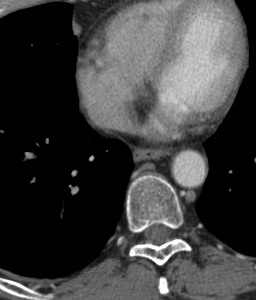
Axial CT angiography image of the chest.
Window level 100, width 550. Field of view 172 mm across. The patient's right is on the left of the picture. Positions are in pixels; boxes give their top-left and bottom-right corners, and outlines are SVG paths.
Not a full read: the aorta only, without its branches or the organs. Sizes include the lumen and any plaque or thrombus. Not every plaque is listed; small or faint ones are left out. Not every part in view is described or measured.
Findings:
Descending thoracic aorta outline M184 151L197 152L205 160L206 173L204 178L197 184H180L173 176V160L179 153Z: no aneurysm, dissection or stenosis, diameter about 24 mm. Patent lumen: near 210 HU.
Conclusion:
No aneurysm, dissection or stenosis here.